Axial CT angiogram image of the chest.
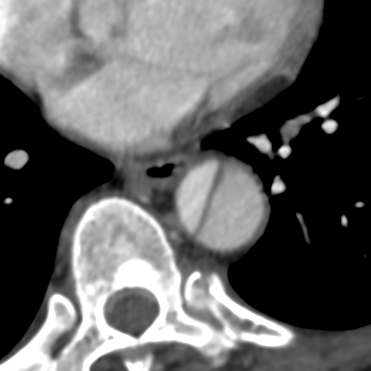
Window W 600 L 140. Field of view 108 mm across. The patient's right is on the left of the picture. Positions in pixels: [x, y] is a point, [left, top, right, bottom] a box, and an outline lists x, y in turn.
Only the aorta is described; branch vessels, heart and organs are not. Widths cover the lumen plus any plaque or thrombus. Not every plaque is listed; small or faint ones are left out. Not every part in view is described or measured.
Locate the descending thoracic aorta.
Outline [205, 162, 244, 173, 261, 197, 257, 227, 238, 246, 214, 248, 179, 220, 177, 190, 186, 174].
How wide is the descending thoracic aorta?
Measuring 26 by 23 mm.
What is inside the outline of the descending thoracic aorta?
True lumen: outline [205, 162, 215, 162, 217, 168, 199, 225, 190, 231, 179, 220, 177, 190, 186, 174], on the right anterior side, near 310 HU. False lumen: outline [238, 171, 259, 192, 261, 218, 252, 234, 238, 246, 214, 248, 200, 239, 200, 231, 225, 174], on the left posterior side, near 240 HU.
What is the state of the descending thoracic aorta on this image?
Dissected, with a true and a false lumen.